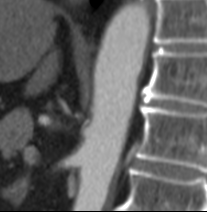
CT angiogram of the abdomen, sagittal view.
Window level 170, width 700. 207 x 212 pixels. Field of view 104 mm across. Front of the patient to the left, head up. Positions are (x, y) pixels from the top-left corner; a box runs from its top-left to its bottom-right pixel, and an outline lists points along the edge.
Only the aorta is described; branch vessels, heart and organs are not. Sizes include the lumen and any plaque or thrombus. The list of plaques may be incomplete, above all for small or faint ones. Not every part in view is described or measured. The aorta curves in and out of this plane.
Aorta:
Aorta from the descending thoracic part to the abdominal part outline (127, 7) (143, 8) (147, 33) (144, 56) (140, 60) (143, 71) (139, 72) (139, 83) (135, 85) (132, 111) (120, 145) (119, 163) (113, 170) (115, 183) (105, 210) (75, 210) (81, 188) (82, 148) (92, 123) (88, 119) (88, 109) (96, 98) (98, 60) (110, 25): no aneurysm, dissection or stenosis, greatest width here about 22 mm. Non-calcified plaque or thrombus: (90, 113); outline (113, 174) (115, 183) (108, 206) (102, 210) (101, 207).
Summary:
No aneurysm, dissection or stenosis here. Atherosclerosis, with non-calcified plaque or thrombus.